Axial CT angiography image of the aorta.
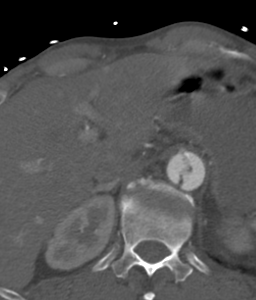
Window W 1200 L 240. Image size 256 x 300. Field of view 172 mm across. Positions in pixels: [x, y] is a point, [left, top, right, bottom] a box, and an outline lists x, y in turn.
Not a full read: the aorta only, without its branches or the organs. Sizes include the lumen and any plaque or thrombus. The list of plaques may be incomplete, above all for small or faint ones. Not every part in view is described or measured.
Aorta:
Aorta [167, 150, 204, 190]: dissection, measuring 27 by 25 mm. True lumen: outline [181, 150, 188, 166, 185, 170, 188, 172, 182, 175, 180, 174, 178, 182, 173, 184, 167, 176, 167, 166, 169, 161], along the right wall. False lumen: outline [185, 151, 195, 154, 204, 164, 203, 180, 192, 190, 184, 190, 181, 187, 183, 181, 182, 176, 192, 171, 192, 168, 188, 165, 183, 155], along the left wall, near 440 HU.
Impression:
Dissection of the aorta.